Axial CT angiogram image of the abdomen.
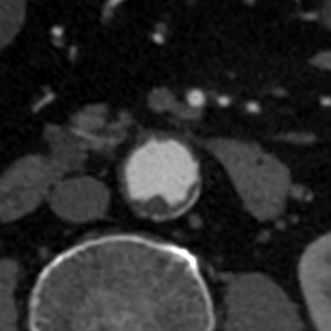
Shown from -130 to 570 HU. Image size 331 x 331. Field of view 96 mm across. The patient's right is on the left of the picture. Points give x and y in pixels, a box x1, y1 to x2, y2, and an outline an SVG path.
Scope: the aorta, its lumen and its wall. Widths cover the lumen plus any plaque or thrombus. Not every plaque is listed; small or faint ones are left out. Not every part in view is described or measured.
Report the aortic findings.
Abdominal aorta x1=126 y1=142 x2=199 y2=220: no aneurysm, dissection or stenosis, diameter about 22 mm. Contrast-filled lumen: outline M148 142H177L192 159L196 178L180 201L170 203L161 194L136 199L128 191L126 166Z, about 340 HU. Non-calcified wall material: outline M152 195H161L170 204L181 201L184 206L168 220L159 215L147 217L132 202L148 200Z, on the posterior side.